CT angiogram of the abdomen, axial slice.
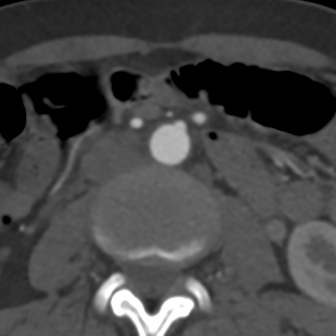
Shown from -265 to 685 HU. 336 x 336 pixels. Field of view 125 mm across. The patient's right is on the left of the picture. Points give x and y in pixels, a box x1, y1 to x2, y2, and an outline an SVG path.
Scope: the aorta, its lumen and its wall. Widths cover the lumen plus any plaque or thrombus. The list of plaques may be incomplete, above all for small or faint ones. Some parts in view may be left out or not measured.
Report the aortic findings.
Abdominal aorta x1=151 y1=124 x2=189 y2=164: unremarkable, diameter about 15 mm. Patent lumen: near 390 HU.